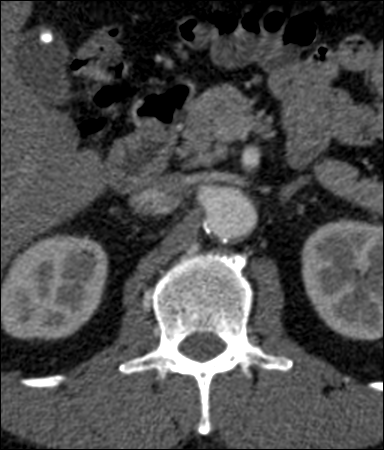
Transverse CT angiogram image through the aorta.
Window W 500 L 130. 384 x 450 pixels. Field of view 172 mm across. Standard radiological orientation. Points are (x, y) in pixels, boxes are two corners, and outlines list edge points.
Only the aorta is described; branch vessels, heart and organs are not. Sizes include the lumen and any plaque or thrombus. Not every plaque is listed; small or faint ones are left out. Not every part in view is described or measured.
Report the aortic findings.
[{"segment": "aorta", "location": "outline (216, 189) (238, 191) (254, 210) (254, 225) (251, 231) (237, 242) (222, 243) (204, 230) (206, 205)", "finding": "not aneurysmal, dissected or narrowed", "size": "diameter about 24 mm", "contrast-filled lumen": "near 200 HU", "calcified plaque": "(207, 230), on the right posterior side; (225, 240), along the posterior wall"}]